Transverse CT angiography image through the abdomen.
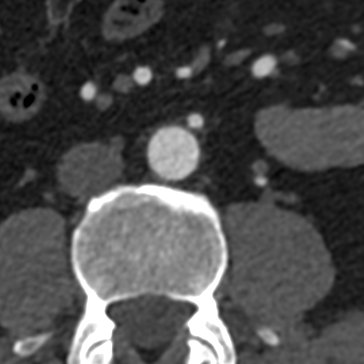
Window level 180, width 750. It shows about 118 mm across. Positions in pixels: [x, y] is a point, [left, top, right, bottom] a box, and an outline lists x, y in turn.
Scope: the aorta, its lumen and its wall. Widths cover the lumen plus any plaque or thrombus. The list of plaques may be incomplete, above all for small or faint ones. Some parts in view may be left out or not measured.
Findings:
Abdominal aorta [148, 127, 197, 179]: not aneurysmal, dissected or narrowed, measuring 17 by 16 mm.
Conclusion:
No aneurysm, dissection or stenosis here.